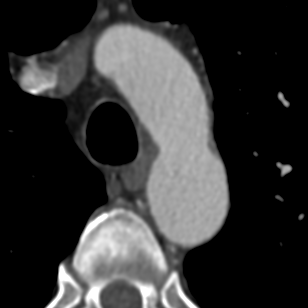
Transverse CT angiography image through the upper chest.
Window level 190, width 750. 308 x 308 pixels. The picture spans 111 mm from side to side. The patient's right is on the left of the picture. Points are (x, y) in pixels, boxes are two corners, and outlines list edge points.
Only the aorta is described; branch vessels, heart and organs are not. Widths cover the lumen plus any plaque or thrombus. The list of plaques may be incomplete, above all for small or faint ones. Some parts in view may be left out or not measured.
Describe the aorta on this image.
Aortic arch outline (113, 26) (132, 26) (164, 39) (190, 65) (205, 95) (208, 149) (223, 167) (227, 206) (218, 228) (195, 244) (174, 242) (159, 229) (148, 201) (148, 178) (159, 155) (159, 147) (126, 95) (111, 77) (96, 67) (96, 45): no aneurysm, dissection or stenosis, cut lengthwise, about 28 mm wide.